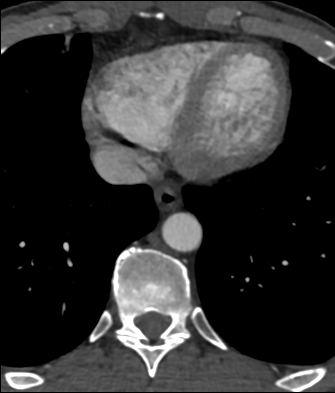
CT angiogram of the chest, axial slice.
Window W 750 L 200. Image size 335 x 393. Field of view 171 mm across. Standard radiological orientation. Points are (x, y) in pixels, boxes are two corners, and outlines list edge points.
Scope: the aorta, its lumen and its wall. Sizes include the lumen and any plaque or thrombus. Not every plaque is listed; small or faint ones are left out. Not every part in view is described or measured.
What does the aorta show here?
Descending aorta (162, 214)-(199, 249): unremarkable, measuring 20 by 18 mm. Contrast-filled lumen: near 310 HU.